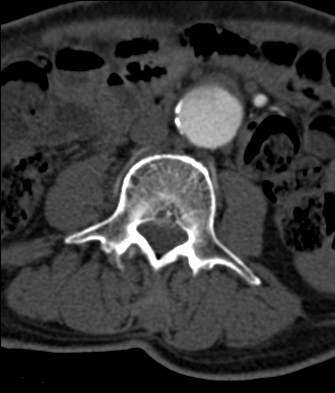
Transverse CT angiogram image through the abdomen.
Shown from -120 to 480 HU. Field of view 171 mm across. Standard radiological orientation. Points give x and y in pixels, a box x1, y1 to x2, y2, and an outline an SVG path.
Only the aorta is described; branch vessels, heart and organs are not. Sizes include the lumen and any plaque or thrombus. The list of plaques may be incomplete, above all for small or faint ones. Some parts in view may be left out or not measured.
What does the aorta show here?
Abdominal aorta x1=174 y1=75 x2=241 y2=148: aneurysmal, measuring 39 by 33 mm. Patent lumen: (x=210, y=116). Non-calcified plaque or thrombus: outline M211 75L228 77L239 89L241 101L238 102L235 97L220 87H200L194 91H188L194 81Z, along the anterior wall, near 60 HU. Calcified plaque: (x=177, y=121), on the right side.